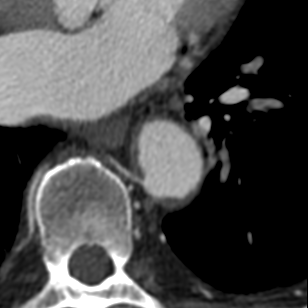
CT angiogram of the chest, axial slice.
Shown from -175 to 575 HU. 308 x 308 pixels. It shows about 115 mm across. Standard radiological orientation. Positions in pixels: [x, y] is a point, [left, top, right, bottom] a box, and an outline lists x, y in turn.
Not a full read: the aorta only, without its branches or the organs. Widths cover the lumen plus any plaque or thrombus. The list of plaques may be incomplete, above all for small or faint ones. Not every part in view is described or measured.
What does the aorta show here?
Descending aorta outline [152, 121, 174, 125, 194, 144, 199, 157, 199, 176, 194, 190, 183, 201, 161, 201, 146, 187, 135, 170, 135, 134]: no aneurysm, dissection or stenosis, about 23 mm wide, cut at a slant. Non-calcified plaque or thrombus: outline [137, 133, 141, 135, 138, 158, 145, 168, 144, 180, 137, 174, 134, 165, 134, 139], along the right wall; outline [161, 195, 175, 195, 184, 200, 166, 203, 159, 199], on the posterior side.